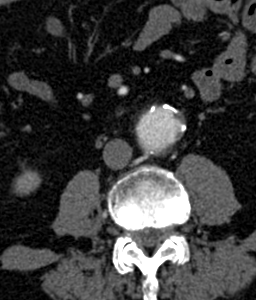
Axial CT angiogram image of the abdomen.
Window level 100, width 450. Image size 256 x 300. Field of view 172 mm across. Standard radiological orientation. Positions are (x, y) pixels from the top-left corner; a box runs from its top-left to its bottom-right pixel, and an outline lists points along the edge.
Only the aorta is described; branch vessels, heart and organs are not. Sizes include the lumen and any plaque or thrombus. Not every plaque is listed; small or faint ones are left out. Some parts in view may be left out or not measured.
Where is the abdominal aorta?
(131, 102)-(184, 154).
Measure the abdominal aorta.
Diameter about 35 mm.
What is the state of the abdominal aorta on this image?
Aneurysmal dilatation.
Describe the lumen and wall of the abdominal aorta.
Contrast-filled lumen: outline (159, 107) (171, 110) (172, 117) (178, 120) (181, 127) (180, 130) (176, 132) (173, 141) (168, 142) (164, 147) (148, 149) (144, 146) (138, 134) (137, 127) (143, 115) (149, 111) (153, 112), near 200 HU. Non-calcified plaque or thrombus: (170, 147), on the left posterior side; (177, 115), on the left anterior side.